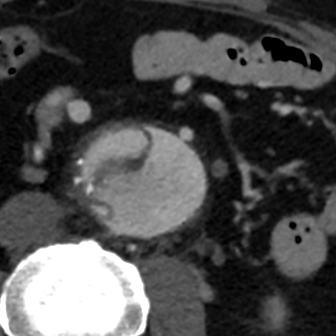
CT angiogram of the abdomen, axial slice.
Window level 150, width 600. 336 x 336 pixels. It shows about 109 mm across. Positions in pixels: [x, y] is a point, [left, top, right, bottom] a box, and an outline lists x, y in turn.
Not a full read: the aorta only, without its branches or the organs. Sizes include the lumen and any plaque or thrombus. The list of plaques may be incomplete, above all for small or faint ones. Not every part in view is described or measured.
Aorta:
Abdominal aorta [75, 127, 204, 235]: dissected, with a true and a false lumen, about 35 mm wide, cut at a slant. True lumen: [95, 156], on the right anterior side. False lumen: [153, 207], along the left posterior wall, about 190 HU.
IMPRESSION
Dissection of the abdominal aorta.